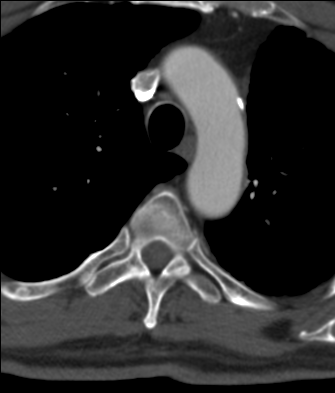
Transverse CT angiogram image through the upper chest.
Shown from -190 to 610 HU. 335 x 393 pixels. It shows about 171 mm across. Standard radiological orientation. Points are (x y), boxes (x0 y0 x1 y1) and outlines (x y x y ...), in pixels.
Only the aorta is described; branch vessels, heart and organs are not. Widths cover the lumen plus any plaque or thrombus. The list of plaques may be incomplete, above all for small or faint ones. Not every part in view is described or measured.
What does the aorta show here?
Aortic arch (162 47 244 215): no aneurysm, dissection or stenosis, seen along its length, about 26 mm in width. Lumen: near 300 HU. Calcified plaque: (240 103).